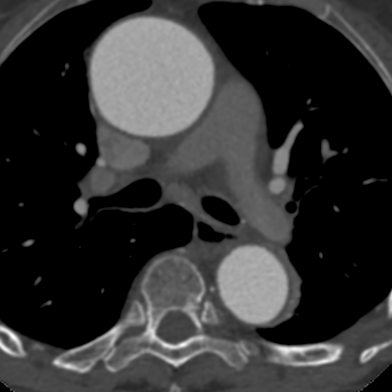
Axial CT angiography image of the chest.
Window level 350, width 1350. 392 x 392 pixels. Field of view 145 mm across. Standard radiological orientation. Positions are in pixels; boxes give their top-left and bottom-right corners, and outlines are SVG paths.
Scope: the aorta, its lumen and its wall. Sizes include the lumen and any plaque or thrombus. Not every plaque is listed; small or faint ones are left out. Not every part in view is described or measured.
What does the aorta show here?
Ascending aorta x1=91 y1=17 x2=213 y2=135: aneurysmal dilatation, measuring 46 by 44 mm. Patent lumen: about 530 HU.
Descending aorta x1=219 y1=247 x2=287 y2=322: not aneurysmal, dissected or narrowed, 29 x 25 mm. Patent lumen: about 560 HU.